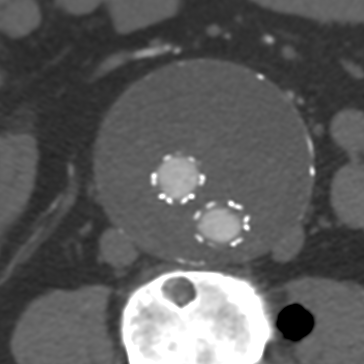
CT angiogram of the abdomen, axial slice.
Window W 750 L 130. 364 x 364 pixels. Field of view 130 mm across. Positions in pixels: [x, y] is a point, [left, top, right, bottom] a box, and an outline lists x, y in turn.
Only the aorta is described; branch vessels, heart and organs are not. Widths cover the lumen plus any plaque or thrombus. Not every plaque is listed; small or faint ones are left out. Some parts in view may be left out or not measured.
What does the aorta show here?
Abdominal aorta outline [203, 59, 245, 65, 279, 84, 311, 135, 314, 164, 309, 200, 294, 228, 267, 252, 245, 261, 227, 261, 218, 265, 165, 257, 130, 237, 114, 219, 101, 178, 103, 133, 113, 110, 135, 84, 147, 74, 171, 63]: aneurysm, diameter about 75 mm. Contrast-filled lumen: outline [187, 158, 197, 164, 194, 174, 197, 188, 188, 190, 186, 195, 180, 194, 176, 202, 159, 184, 158, 172, 173, 159], on the right posterior side; outline [217, 205, 230, 206, 239, 214, 242, 230, 239, 237, 218, 240, 203, 229, 206, 216], on the posterior side. Non-calcified wall material: [236, 129], nearly circumferential, near 20 HU.